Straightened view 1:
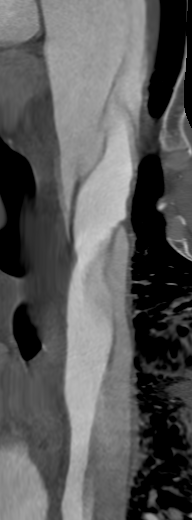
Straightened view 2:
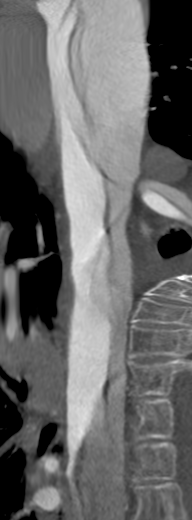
Straightened (curved planar) CT angiogram reformats of the aorta in two planes at right angles.
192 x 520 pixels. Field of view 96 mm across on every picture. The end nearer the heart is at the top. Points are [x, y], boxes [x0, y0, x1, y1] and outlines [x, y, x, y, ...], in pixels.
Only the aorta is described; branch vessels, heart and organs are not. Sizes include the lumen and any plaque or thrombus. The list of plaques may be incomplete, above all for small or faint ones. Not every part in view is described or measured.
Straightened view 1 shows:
Aorta from the ascending part to the descending thoracic part outline [41, 0, 145, 3, 145, 73, 133, 129, 136, 177, 121, 223, 128, 244, 125, 382, 133, 404, 123, 519, 62, 515, 71, 444, 64, 379, 74, 250]: dissection, greatest width here about 48 mm. True lumen: [97, 212], near 520 HU. False lumen: [76, 58]; [107, 292].
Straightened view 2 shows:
Aorta from the ascending part to the descending thoracic part outline [36, 0, 137, 0, 147, 36, 148, 106, 138, 172, 122, 226, 132, 305, 123, 327, 123, 397, 127, 399, 121, 410, 127, 416, 122, 425, 123, 519, 71, 519, 67, 506, 71, 481, 67, 475, 66, 389, 75, 289, 47, 64, 48, 24, 34, 6]: dissected, with a true and a false lumen, up to about 50 mm wide on this picture. True lumen: [89, 323]. False lumen: [115, 404]; [119, 70]. Non-calcified wall material: [96, 496].
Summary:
Dissection of the ascending aorta, aortic arch and descending thoracic aorta. The ascending aorta is involved: Stanford type A.